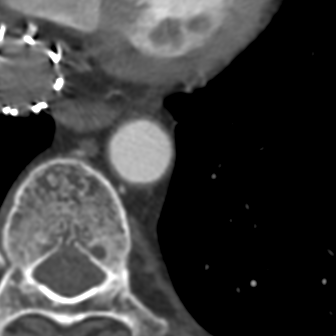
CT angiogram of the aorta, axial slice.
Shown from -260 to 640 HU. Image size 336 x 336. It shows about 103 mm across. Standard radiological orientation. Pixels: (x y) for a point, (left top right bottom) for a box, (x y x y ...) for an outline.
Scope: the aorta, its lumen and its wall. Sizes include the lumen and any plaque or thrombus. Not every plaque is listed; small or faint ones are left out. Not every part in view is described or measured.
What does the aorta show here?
Aorta (108 118 171 183): no aneurysm, dissection or stenosis, about 20 mm across.